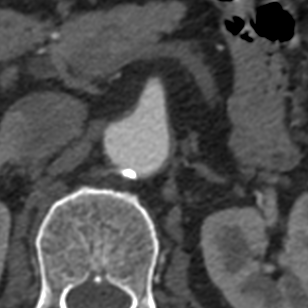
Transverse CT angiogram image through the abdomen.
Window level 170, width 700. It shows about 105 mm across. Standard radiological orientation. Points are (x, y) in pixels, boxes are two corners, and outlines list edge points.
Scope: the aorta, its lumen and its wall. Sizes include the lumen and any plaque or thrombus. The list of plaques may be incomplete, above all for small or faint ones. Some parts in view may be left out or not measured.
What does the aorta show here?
Abdominal aorta: (103, 109)-(169, 180)
- finding: single lumen, without aneurysm or stenosis
- size: about 24 mm across
- calcified plaque: (131, 174), on the posterior side